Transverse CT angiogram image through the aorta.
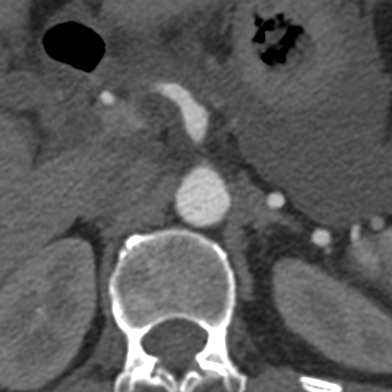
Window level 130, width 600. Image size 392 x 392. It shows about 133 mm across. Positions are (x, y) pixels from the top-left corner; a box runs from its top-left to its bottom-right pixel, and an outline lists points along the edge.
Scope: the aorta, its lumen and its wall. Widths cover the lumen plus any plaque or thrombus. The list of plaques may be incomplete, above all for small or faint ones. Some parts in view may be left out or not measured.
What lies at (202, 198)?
Lumen of the aorta.
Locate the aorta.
(177, 169)-(228, 225).
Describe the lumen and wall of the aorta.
Lumen: about 280 HU.
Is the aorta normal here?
Unremarkable.
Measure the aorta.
Diameter about 18 mm.